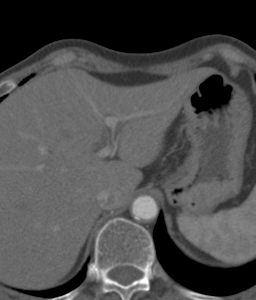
CT angiography of the aorta, axial slice.
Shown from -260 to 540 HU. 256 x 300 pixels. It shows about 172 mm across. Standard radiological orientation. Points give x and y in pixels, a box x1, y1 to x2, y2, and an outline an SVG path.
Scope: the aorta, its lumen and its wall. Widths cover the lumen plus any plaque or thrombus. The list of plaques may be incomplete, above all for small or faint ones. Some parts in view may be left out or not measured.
Findings:
Aorta x1=130 y1=193 x2=160 y2=223: no aneurysm, dissection or stenosis, 21 x 21 mm. Lumen: (x=145, y=207). Non-calcified wall material: (x=146, y=221), along the posterior wall.
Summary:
No aneurysm, dissection or stenosis here. Atherosclerosis, with non-calcified plaque or thrombus.